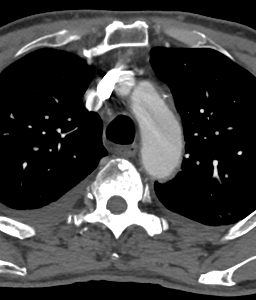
Transverse CT angiography image through the upper chest.
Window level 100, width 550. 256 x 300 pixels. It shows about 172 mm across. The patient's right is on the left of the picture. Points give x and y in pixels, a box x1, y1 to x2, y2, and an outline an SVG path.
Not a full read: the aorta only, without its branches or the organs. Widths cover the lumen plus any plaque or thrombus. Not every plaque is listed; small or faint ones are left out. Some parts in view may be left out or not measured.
Findings:
Aortic arch outline M126 74H131L137 83L148 82L158 95H162L164 104L179 127L181 147L178 162L163 177L150 174L142 161V133L132 108L131 96L121 94L117 90V83Z: no aneurysm, dissection or stenosis, cut lengthwise, about 26 mm wide.
Conclusion:
No aneurysm, dissection or stenosis here.